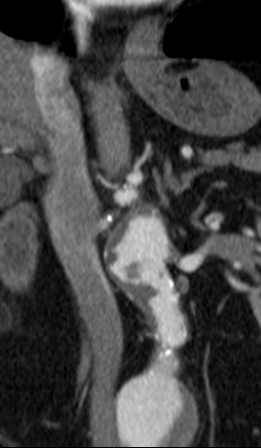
CT angiogram of the abdomen, coronal view.
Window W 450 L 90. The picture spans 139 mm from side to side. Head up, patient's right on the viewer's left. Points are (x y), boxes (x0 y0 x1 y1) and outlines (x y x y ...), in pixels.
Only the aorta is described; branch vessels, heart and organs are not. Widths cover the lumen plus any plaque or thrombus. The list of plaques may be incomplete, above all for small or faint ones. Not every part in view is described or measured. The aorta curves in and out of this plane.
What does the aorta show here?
Abdominal aorta (103 200 199 446): aneurysmal, up to about 39 mm wide on this picture. Patent lumen: (147 409). Non-calcified wall material: outline (133 200 143 200 148 207 156 210 159 217 156 218 153 213 152 215 136 215 129 222 128 229 121 241 113 249 117 254 116 261 108 266 103 259 104 249 109 244 109 234 124 218 129 208 137 206 132 203); outline (132 262 138 263 140 274 134 282 150 284 158 291 148 301 157 322 154 331 147 325 149 317 137 301 132 300 111 277 114 273 127 282 124 266); outline (178 378 181 378 185 383 191 398 194 400 197 415 195 419 198 424 192 432 192 440 185 446 159 446 160 440 172 426 174 416 181 409 182 404 177 388).